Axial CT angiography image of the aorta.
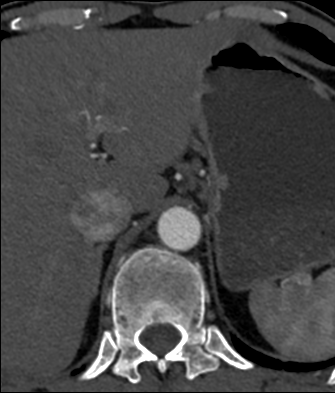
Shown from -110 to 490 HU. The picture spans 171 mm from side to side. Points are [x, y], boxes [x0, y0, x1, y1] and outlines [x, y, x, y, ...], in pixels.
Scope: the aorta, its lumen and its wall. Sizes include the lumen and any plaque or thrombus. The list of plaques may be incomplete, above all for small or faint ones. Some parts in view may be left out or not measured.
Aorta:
Aorta [159, 207, 199, 249]: normal, measuring 23 by 21 mm. Patent lumen: about 280 HU.
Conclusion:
Normal aorta here.